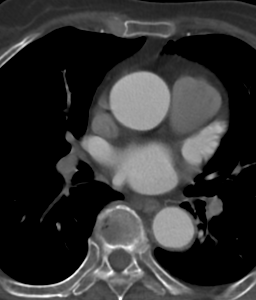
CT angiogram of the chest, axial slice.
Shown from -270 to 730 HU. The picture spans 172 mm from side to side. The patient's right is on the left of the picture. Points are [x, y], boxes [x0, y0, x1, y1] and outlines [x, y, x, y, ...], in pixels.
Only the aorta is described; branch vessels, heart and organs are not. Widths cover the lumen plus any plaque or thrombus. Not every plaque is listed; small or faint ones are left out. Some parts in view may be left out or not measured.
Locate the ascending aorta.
[110, 72, 169, 129].
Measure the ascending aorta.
Diameter about 39 mm.
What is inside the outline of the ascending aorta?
Patent lumen: about 370 HU.
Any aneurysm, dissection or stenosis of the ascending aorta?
Slightly wide (borderline), with no dissection or stenosis.
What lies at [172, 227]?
Patent lumen of the descending thoracic aorta.
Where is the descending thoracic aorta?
[153, 208, 193, 246].
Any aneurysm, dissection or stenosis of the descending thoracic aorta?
Single lumen, without aneurysm or stenosis.
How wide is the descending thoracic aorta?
28 x 26 mm.
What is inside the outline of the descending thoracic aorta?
Patent lumen: near 370 HU.